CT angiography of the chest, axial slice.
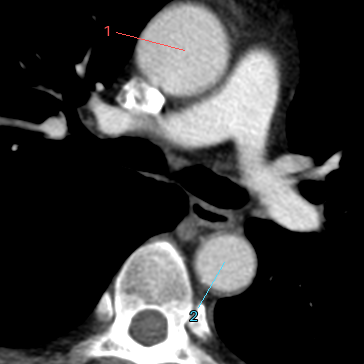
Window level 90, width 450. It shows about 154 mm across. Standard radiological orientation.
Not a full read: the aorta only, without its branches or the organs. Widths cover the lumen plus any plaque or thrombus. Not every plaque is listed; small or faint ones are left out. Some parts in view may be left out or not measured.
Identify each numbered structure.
1. Contrast-filled lumen of the ascending aorta.
2. Contrast-filled lumen of the descending thoracic aorta.
Borderline calibre of the ascending aorta.